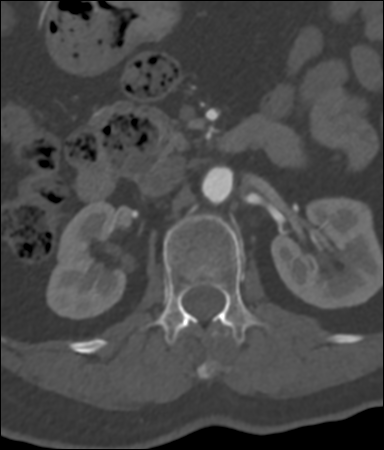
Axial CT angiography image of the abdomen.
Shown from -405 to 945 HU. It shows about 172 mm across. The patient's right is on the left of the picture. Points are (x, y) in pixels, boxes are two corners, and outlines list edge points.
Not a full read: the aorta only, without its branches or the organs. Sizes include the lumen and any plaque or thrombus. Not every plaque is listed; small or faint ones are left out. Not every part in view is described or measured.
FINDINGS
Abdominal aorta (203, 167)-(231, 201): not aneurysmal, dissected or narrowed, short axis about 13 mm (oblique cut). Contrast-filled lumen: about 530 HU.
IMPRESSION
No aneurysm, dissection or stenosis here.